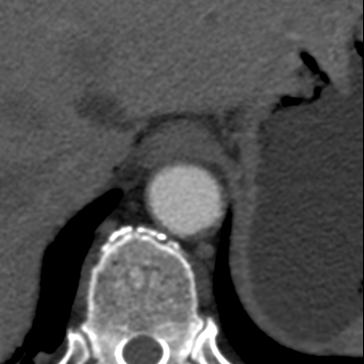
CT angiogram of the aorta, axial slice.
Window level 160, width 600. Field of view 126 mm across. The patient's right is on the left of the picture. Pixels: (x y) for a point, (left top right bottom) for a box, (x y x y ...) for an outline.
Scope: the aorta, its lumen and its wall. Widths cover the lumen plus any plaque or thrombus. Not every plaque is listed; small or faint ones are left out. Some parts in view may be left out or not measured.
FINDINGS
Aorta (146 156 225 235): single lumen, without aneurysm or stenosis, about 27 mm across. Lumen: outline (176 166 204 170 217 185 219 193 220 214 209 225 184 235 163 225 150 205 150 186 154 178 166 168). Non-calcified plaque or thrombus: (189 161), on the left anterior side.
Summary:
No aneurysm, dissection or stenosis here. Atherosclerosis, with non-calcified plaque or thrombus.